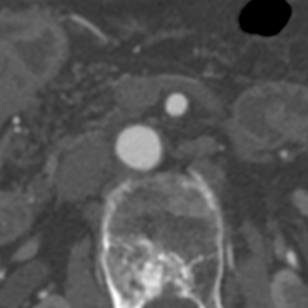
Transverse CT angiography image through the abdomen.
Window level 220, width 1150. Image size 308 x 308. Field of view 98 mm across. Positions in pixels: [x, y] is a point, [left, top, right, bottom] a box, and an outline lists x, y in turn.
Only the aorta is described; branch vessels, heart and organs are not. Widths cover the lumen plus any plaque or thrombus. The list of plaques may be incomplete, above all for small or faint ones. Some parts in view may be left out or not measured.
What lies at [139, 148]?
Lumen of the abdominal aorta.
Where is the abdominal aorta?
Outline [128, 126, 149, 126, 158, 135, 161, 158, 149, 170, 131, 168, 115, 152, 117, 135].
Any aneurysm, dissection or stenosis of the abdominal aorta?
No aneurysm, dissection or stenosis.
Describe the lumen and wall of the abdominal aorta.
Lumen: about 460 HU.
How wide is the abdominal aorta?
15 x 14 mm.